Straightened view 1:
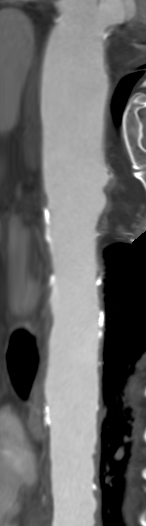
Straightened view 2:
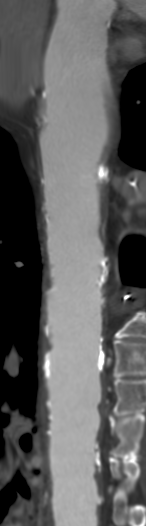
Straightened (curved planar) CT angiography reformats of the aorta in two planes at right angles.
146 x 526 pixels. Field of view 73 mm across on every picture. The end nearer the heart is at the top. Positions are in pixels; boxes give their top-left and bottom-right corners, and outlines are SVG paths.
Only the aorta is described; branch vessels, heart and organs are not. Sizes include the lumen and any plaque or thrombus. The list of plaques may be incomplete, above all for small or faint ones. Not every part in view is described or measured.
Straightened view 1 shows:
Aorta from the ascending part to the descending thoracic part outline M59 0H86L104 46L102 148L117 179L106 190L110 207L98 238L105 277L99 293L103 386L96 440L100 525H48L50 491L44 481L50 258L41 205L38 97Z: not aneurysmal, dissected or narrowed, greatest width here about 33 mm. Non-calcified wall material: (x=50, y=510); (x=96, y=458); (x=101, y=217). Wall calcification: (x=47, y=214); (x=48, y=420); (x=53, y=278); (x=98, y=281); (x=99, y=334); (x=101, y=319).
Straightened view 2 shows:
Aorta from the ascending part to the descending thoracic part outline M57 0H94L106 24L107 97L114 100L108 202L102 209L107 221L99 229L108 262L102 286L99 525H49L52 491L43 456L49 436L39 431V319L45 315L40 308L48 269L36 153L43 61Z: borderline calibre in the ascending part; not dissected or narrowed, up to about 35 mm wide on this picture. Non-calcified wall material: (x=42, y=338); (x=103, y=195). Wall calcification: (x=47, y=364); (x=98, y=462); (x=103, y=263).
Impression:
Borderline calibre of the ascending aorta. Calcified plaque and non-calcified plaque or thrombus.